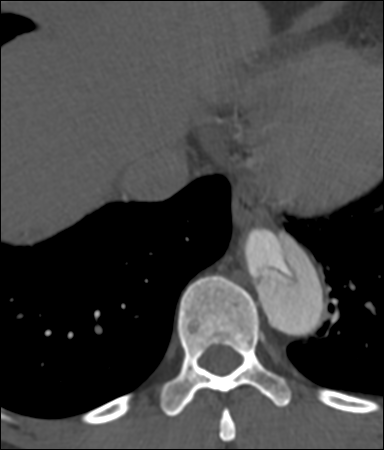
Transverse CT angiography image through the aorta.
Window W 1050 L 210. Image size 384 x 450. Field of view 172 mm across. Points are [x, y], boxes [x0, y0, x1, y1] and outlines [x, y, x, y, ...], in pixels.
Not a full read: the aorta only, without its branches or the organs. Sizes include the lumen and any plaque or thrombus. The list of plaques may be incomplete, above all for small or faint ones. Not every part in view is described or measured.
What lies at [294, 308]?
False lumen of the aorta.
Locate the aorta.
Outline [253, 230, 266, 230, 277, 236, 287, 236, 306, 256, 314, 269, 321, 289, 323, 317, 310, 330, 304, 333, 288, 333, 270, 323, 258, 293, 257, 281, 249, 272, 246, 258, 246, 243].
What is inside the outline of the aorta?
True lumen: [263, 250]. False lumen: [294, 308], about 330 HU.
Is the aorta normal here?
Dissected, with a true and a false lumen.
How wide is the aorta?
Seen along its length, about 27 mm in width.